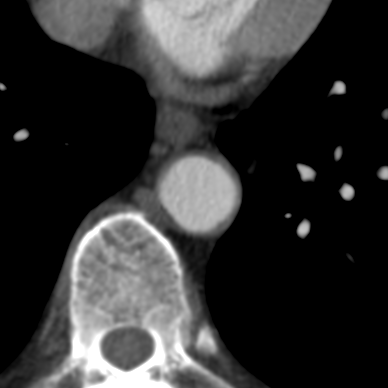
CT angiography of the chest, axial slice.
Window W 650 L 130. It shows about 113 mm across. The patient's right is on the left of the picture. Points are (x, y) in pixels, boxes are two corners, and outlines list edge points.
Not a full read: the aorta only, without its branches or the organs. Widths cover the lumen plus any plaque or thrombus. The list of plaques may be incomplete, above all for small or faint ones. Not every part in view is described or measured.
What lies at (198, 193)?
Lumen of the descending thoracic aorta.
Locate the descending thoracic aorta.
(160, 156)-(235, 231).
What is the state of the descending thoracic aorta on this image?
No aneurysm, dissection or stenosis.
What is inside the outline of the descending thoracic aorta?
Lumen: about 260 HU.
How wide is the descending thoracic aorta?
Measuring 22 by 21 mm.